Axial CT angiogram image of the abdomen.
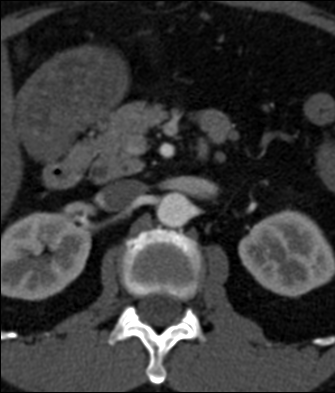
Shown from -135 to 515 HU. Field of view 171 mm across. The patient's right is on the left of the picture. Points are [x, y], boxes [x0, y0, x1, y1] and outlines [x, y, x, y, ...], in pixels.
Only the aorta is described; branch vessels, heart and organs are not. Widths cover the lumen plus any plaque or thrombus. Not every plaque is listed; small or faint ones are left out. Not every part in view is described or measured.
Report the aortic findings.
Abdominal aorta: [159, 195, 192, 224]
- finding: no aneurysm, dissection or stenosis
- size: 17 x 15 mm
- contrast-filled lumen: near 280 HU